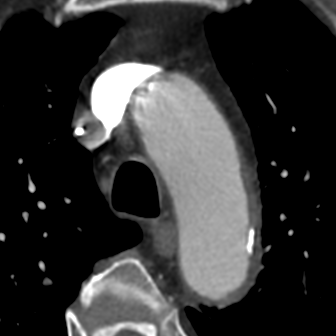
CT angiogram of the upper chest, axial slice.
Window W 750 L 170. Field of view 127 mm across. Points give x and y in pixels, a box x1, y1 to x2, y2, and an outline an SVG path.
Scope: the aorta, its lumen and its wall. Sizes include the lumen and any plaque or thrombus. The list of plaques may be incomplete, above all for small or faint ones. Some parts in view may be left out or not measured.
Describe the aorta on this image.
Aortic arch: outline M151 75L183 77L192 82L214 106L233 141L238 176L245 196L247 222L254 229V255L247 263L240 283L219 297L201 294L186 279L181 262V219L174 205L170 183L147 150L144 132L133 116L131 93Z
- finding: not aneurysmal, dissected or narrowed
- size: seen along its length, about 29 mm in width
- lumen: near 280 HU
- calcified plaque: (x=251, y=240)